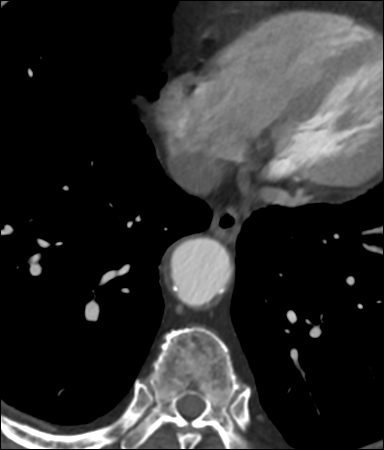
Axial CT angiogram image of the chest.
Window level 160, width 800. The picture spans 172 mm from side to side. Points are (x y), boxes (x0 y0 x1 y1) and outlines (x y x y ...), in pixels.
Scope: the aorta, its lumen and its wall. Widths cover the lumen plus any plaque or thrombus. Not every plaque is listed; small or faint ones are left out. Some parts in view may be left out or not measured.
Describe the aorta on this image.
Descending thoracic aorta (164 239 230 305): not aneurysmal, dissected or narrowed, about 30 mm across. Non-calcified wall material: (168 269), on the right side; (217 298), on the left posterior side. Wall calcification: (175 288), on the right posterior side.